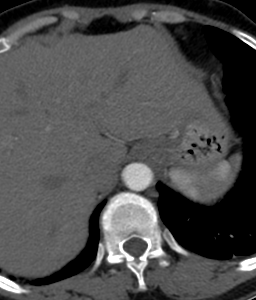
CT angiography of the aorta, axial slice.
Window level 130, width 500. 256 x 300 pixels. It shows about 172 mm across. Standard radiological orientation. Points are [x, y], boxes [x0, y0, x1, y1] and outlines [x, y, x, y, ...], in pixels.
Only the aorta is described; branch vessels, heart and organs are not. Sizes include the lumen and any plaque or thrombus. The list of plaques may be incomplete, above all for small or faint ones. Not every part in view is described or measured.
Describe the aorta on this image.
Aorta: outline [132, 163, 142, 163, 146, 165, 152, 173, 150, 183, 141, 190, 132, 190, 122, 177, 123, 169]
- finding: not aneurysmal, dissected or narrowed
- size: measuring 21 by 19 mm
- patent lumen: near 250 HU